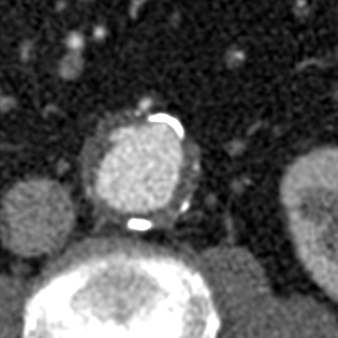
Transverse CT angiogram image through the abdomen.
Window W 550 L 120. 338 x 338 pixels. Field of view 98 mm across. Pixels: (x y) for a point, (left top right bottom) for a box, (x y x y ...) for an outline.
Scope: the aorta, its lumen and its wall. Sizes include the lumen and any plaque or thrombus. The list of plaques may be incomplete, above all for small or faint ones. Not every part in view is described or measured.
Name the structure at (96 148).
Non-calcified wall material in the abdominal aorta.
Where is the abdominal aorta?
Outline (125 110 153 110 174 117 188 133 197 154 197 182 188 207 174 221 144 231 128 231 105 217 90 202 81 182 81 154 90 133 104 119).
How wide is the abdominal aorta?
Diameter about 35 mm.
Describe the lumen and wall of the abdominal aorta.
Lumen: outline (150 124 171 128 181 149 178 174 172 177 172 196 165 205 146 210 109 205 97 193 97 172 106 154 118 143 111 136 121 128), about 270 HU. Non-calcified wall material: (96 148). Wall calcification: (141 224), on the posterior side; (160 117), on the left anterior side.
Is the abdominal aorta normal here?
Aneurysm.